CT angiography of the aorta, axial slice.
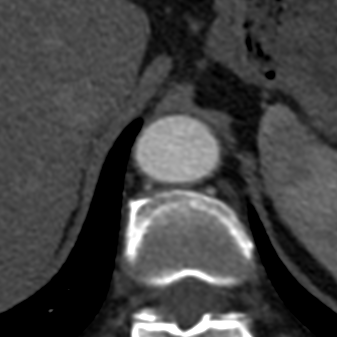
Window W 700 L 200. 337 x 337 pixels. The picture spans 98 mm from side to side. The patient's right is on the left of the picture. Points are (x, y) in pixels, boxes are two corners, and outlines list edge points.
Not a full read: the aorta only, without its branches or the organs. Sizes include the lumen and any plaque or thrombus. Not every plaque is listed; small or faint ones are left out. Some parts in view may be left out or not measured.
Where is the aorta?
(137, 119)-(217, 180).
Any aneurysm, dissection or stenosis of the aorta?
Not aneurysmal, dissected or narrowed.
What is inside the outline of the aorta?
Patent lumen: about 300 HU.
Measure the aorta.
About 18 mm wide, cut at a slant.